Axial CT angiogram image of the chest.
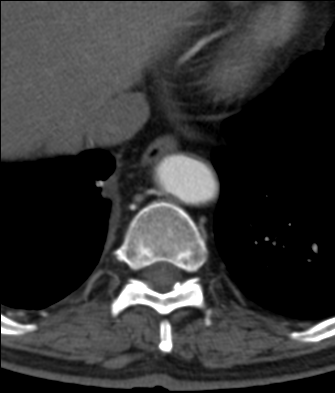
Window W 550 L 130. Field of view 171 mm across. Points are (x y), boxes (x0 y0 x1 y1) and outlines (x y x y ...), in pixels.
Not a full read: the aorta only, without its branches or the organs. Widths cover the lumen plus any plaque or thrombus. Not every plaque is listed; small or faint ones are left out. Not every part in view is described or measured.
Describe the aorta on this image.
Descending thoracic aorta (157 155 220 207): not aneurysmal, dissected or narrowed, about 24 mm wide, cut at a slant. Contrast-filled lumen: about 260 HU. Non-calcified wall material: (201 205), on the left posterior side; (216 174), on the left side.